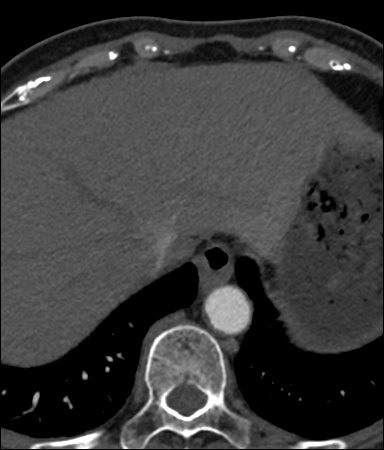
CT angiogram of the aorta, axial slice.
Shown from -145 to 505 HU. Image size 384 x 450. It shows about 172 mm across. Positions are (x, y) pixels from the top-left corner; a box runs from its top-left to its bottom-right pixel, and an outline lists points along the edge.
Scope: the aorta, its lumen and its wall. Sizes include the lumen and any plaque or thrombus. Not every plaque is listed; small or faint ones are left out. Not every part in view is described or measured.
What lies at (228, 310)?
Patent lumen of the aorta.
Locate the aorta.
(207, 288)-(248, 330).
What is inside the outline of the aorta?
Patent lumen: about 310 HU.
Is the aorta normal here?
No aneurysm, dissection or stenosis.
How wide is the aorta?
Diameter about 19 mm.